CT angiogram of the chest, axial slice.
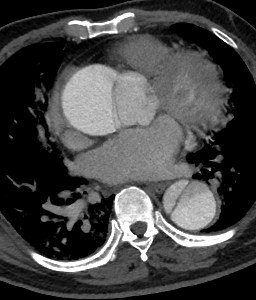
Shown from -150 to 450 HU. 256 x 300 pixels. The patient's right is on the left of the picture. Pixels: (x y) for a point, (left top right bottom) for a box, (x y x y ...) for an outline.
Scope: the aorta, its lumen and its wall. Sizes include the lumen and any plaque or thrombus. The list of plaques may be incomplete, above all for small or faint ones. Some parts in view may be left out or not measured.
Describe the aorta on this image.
[{"segment": "descending thoracic aorta", "location": "(163 180 220 232)", "finding": "dissection", "true lumen": "outline (183 180 188 181 186 185 188 187 177 213 172 220 170 214 167 214 163 207 163 196 172 184), along the right wall, about 220 HU", "false lumen": "outline (192 181 205 184 211 191 214 200 216 201 216 211 214 217 205 226 197 229 195 232 192 229 182 228 174 222), near 280 HU", "non-calcified wall material": "(214 193), on the left anterior side, near 60 HU"}]